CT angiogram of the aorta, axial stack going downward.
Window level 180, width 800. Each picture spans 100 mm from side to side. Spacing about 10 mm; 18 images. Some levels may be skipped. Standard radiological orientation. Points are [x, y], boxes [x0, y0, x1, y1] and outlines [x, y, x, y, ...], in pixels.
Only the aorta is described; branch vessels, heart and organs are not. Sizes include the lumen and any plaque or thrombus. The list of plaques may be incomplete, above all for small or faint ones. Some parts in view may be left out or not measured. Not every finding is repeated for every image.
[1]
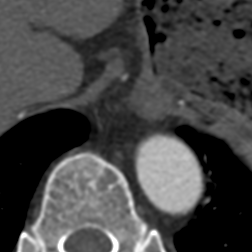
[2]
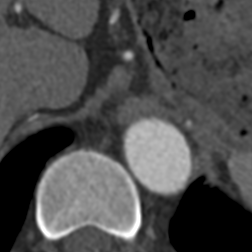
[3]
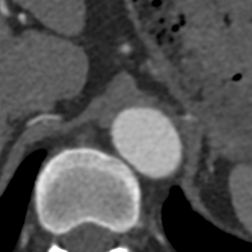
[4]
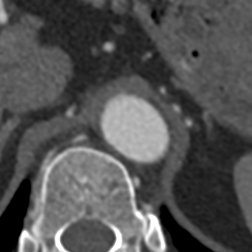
Image 3. Aorta outline [129, 108, 158, 110, 175, 129, 180, 142, 180, 159, 166, 175, 150, 176, 137, 170, 115, 146, 113, 121]: single lumen, without aneurysm or stenosis, short axis about 24 mm (oblique cut).
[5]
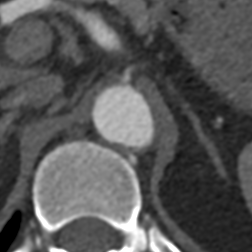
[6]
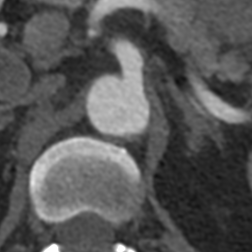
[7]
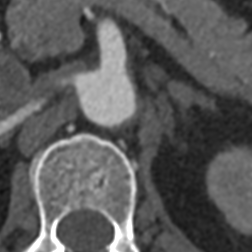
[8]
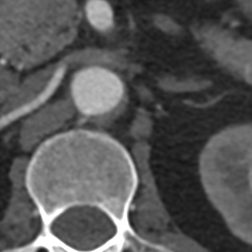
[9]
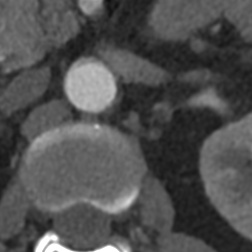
Image 9. Abdominal aorta outline [76, 63, 101, 63, 114, 78, 114, 97, 102, 109, 87, 111, 76, 107, 69, 100, 66, 76]: single lumen, without aneurysm or stenosis, about 20 mm across.
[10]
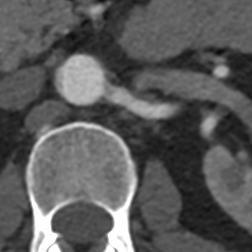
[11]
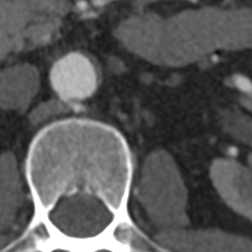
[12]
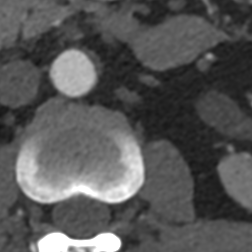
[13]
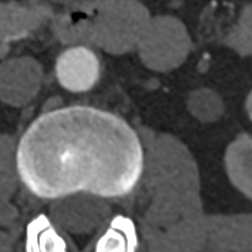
Image 12. Abdominal aorta outline [72, 49, 90, 49, 102, 61, 101, 81, 93, 89, 79, 95, 69, 95, 59, 90, 51, 77, 54, 61, 64, 51]: single lumen, without aneurysm or stenosis, 21 x 18 mm. Contrast-filled lumen: [73, 73]. Non-calcified wall material: [95, 60], along the left anterior wall.
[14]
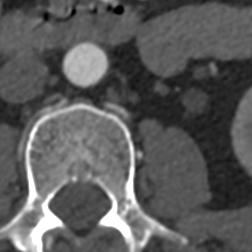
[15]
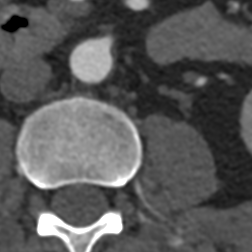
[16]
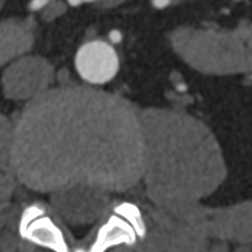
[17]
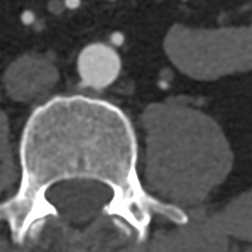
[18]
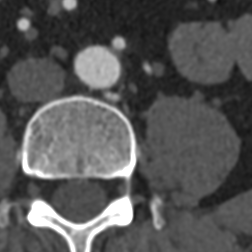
Image 15. Abdominal aorta outline [86, 41, 100, 41, 109, 48, 111, 66, 100, 80, 81, 80, 71, 68, 73, 51]: single lumen, without aneurysm or stenosis, about 16 mm across.
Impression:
No aneurysm, dissection or stenosis on these images. Atherosclerosis, with non-calcified plaque or thrombus.